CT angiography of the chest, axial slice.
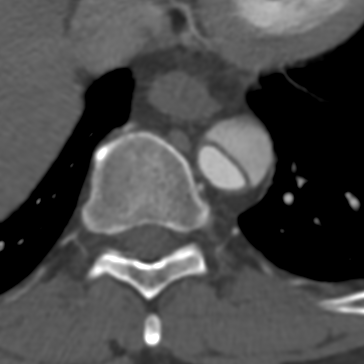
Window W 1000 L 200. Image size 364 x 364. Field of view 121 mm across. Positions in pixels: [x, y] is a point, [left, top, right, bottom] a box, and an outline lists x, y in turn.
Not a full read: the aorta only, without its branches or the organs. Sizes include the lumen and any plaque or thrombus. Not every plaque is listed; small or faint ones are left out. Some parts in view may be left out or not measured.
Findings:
Descending aorta outline [226, 121, 255, 127, 267, 137, 269, 164, 255, 184, 218, 188, 199, 169, 197, 156, 205, 136]: dissection, with two lumens, about 23 mm across. True lumen: outline [206, 145, 214, 151, 218, 149, 237, 166, 245, 180, 244, 186, 218, 188, 199, 169, 197, 156], along the right posterior wall. False lumen: [248, 146], on the left anterior side, near 290 HU.
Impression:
Dissection of the descending aorta.